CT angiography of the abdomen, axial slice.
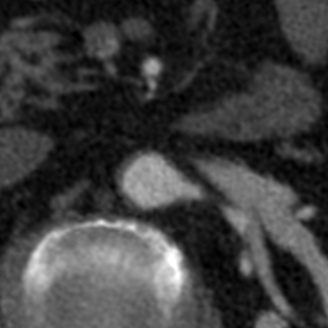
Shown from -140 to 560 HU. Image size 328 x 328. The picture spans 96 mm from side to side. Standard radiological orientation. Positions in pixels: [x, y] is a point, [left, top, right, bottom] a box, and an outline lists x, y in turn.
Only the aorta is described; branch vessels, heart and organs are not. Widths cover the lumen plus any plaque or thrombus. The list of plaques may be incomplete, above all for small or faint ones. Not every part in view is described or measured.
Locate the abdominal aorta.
[121, 156, 173, 208].
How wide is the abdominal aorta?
16 x 15 mm.
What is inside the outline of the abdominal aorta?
Contrast-filled lumen: near 290 HU.
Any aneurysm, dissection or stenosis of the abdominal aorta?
Not aneurysmal, dissected or narrowed.